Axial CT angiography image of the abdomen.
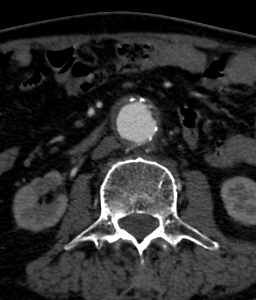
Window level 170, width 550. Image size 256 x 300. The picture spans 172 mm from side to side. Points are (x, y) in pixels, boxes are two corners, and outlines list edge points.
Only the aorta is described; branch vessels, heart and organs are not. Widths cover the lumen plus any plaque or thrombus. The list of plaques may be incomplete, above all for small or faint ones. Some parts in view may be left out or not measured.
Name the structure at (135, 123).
Lumen of the abdominal aorta.
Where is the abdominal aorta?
(109, 95)-(159, 145).
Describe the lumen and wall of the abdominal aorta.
Lumen: outline (139, 101) (147, 106) (146, 108) (155, 121) (156, 126) (151, 138) (140, 144) (122, 137) (117, 129) (117, 117) (121, 108). Non-calcified wall material: outline (124, 97) (127, 97) (128, 103) (121, 107) (118, 112) (116, 117) (116, 129) (122, 138) (135, 142) (135, 145) (120, 141) (113, 134) (109, 123) (109, 117) (113, 106), along the right wall; (155, 114), on the left side. Calcified plaque: (132, 99), on the anterior side; (142, 99), on the anterior side; (155, 129), on the left posterior side.
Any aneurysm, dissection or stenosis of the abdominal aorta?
Aneurysmal.
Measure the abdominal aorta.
Measuring 34 by 34 mm.